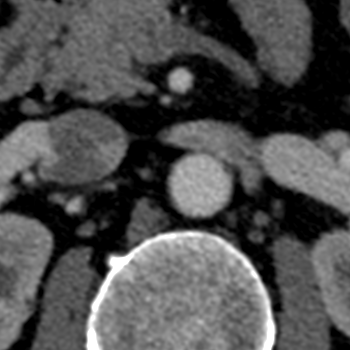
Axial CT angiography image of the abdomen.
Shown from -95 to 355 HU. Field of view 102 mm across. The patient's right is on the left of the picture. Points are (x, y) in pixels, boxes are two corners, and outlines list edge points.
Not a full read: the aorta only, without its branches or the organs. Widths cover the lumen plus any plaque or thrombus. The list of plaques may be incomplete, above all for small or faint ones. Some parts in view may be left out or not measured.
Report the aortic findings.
Abdominal aorta (174, 157)-(226, 213): no aneurysm, dissection or stenosis, about 16 mm across.